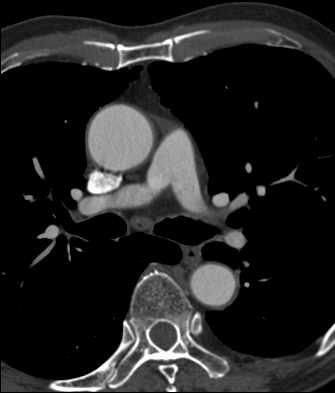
Axial CT angiography image of the chest.
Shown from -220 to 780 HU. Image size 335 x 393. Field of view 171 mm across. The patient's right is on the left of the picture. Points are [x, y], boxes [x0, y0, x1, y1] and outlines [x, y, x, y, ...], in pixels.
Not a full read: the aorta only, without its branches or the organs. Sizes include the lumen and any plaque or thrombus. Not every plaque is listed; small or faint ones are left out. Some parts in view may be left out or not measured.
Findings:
Ascending aorta [88, 105, 152, 171]: no aneurysm, dissection or stenosis, diameter about 34 mm. Lumen: about 400 HU.
Descending aorta [191, 262, 236, 307]: not aneurysmal, dissected or narrowed, 24 x 24 mm.
Conclusion:
No aneurysm, dissection or stenosis here.